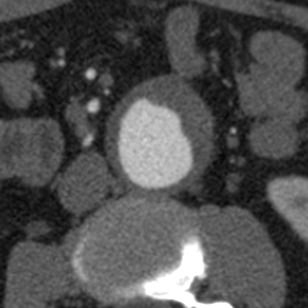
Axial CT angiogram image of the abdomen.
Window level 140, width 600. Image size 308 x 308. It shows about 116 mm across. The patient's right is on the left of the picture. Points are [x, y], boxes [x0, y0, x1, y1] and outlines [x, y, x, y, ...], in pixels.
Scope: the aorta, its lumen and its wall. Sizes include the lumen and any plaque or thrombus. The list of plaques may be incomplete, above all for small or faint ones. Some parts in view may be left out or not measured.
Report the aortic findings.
Abdominal aorta: [106, 77, 210, 193]
- finding: aneurysm
- size: 44 x 38 mm
- lumen: outline [143, 99, 174, 112, 180, 121, 180, 131, 191, 147, 191, 167, 185, 175, 167, 186, 138, 184, 129, 178, 120, 162, 122, 120, 133, 103], about 280 HU
- non-calcified wall material: [179, 99], nearly circumferential, near 40 HU